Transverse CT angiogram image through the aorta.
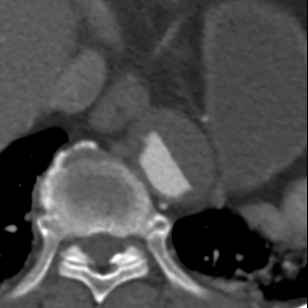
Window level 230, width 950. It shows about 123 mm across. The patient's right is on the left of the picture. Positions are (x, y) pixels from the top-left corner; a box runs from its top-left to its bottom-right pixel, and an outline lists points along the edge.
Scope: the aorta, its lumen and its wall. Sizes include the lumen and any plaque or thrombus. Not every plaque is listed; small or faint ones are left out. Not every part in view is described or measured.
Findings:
Aorta outline (156, 106) (171, 106) (184, 112) (206, 136) (213, 153) (213, 175) (208, 187) (190, 201) (170, 202) (158, 197) (141, 176) (140, 163) (131, 146) (131, 131) (136, 120): non-enhancing wall thickening beside a narrowed lumen, short axis about 30 mm (oblique cut). Contrast-filled lumen: outline (151, 133) (161, 138) (162, 145) (169, 151) (189, 185) (177, 196) (160, 192) (141, 166) (140, 158) (148, 143) (146, 138), on the right posterior side, 30% of the cross-section. Wall thickening: (188, 146), around most of the circumference, near 50 HU.
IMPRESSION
Non-enhancing wall thickening of the aorta.